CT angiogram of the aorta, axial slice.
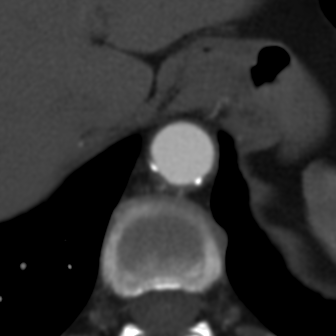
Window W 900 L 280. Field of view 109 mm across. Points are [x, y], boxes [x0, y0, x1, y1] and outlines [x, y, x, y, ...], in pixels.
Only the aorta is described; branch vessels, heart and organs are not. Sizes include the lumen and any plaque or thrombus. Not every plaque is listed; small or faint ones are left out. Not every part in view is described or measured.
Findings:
Aorta [152, 124, 217, 189]: not aneurysmal, dissected or narrowed, 23 x 20 mm. Contrast-filled lumen: near 420 HU. Wall calcification: [154, 167], on the right side; [198, 180], along the left posterior wall.
Summary:
No aneurysm, dissection or stenosis here. Atherosclerosis, with aortic wall calcification.